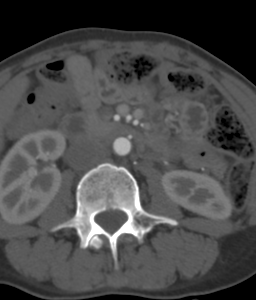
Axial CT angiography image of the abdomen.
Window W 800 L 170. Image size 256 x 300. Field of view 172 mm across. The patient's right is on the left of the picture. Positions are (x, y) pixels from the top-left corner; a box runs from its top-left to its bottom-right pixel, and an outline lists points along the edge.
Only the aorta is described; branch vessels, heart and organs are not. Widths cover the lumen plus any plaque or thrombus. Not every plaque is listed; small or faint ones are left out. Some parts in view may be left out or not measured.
FINDINGS
Abdominal aorta (113, 138)-(130, 154): normal, diameter about 12 mm. Patent lumen: about 330 HU.
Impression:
Normal aorta here.